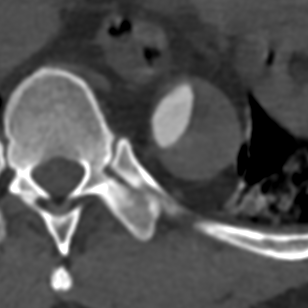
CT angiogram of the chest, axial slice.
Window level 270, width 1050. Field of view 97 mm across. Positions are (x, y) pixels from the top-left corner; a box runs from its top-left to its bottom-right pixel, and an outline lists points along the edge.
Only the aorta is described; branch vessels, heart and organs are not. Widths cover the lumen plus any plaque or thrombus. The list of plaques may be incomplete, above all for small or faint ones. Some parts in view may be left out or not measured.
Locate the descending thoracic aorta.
(151, 80)-(241, 175).
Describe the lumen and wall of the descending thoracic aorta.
True lumen: (170, 116), on the right anterior side, about 440 HU. False lumen: outline (194, 80) (217, 86) (231, 100) (241, 123) (241, 140) (235, 155) (222, 168) (207, 175) (184, 173) (161, 155) (161, 149) (173, 146) (189, 123), along the left posterior wall, about 70 HU.
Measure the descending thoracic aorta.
Diameter about 29 mm.
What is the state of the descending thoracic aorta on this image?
Dissection, with two lumens.